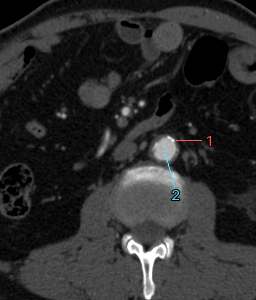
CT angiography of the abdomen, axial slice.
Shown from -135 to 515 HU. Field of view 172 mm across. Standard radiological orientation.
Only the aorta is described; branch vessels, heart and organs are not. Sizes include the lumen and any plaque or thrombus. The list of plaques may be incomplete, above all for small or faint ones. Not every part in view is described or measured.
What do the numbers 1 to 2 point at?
1. Wall calcification in the abdominal aorta.
2. Lumen of the abdominal aorta.
No aneurysm, dissection or stenosis here. Calcified plaque and non-calcified plaque or thrombus.